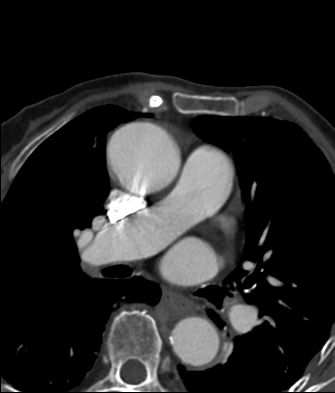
Axial CT angiography image of the chest.
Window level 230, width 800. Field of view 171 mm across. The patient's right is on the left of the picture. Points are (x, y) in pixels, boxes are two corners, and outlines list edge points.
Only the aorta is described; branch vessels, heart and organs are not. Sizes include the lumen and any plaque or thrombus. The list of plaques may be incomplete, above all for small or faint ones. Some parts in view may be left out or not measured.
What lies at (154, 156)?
Contrast-filled lumen of the ascending aorta.
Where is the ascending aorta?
(109, 123)-(178, 190).
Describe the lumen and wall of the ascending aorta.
Contrast-filled lumen: about 380 HU.
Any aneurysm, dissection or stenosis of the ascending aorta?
Borderline calibre; not dissected or narrowed.
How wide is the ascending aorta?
About 36 mm across.
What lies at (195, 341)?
Contrast-filled lumen of the descending aorta.
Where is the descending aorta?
(169, 317)-(224, 367).
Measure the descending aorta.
28 x 26 mm.
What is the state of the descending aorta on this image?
Not aneurysmal, dissected or narrowed.
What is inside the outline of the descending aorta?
Contrast-filled lumen: outline (186, 318) (200, 318) (215, 331) (218, 346) (215, 354) (207, 362) (200, 364) (186, 362) (174, 350) (171, 335) (177, 325). Non-calcified wall material: (221, 337), on the left side. Wall calcification: (171, 338), on the right side.